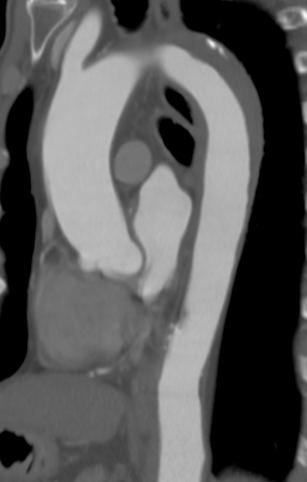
Oblique sagittal (candy-cane) CT angiography reformat of the thoracic aorta.
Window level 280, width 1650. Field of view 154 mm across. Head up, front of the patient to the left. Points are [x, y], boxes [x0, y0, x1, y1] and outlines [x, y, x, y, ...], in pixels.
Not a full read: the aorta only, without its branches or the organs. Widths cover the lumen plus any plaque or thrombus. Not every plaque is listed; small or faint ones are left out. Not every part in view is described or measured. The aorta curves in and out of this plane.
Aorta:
Ascending aorta outline [102, 139, 112, 139, 109, 151, 110, 176, 124, 215, 128, 235, 133, 243, 69, 243, 51, 208, 46, 192, 42, 152, 77, 147, 78, 144, 101, 142]: single lumen, without dissection or stenosis; this cut does not show the true width, greatest width here about 33 mm.
Aorta from the ascending part to the descending thoracic part outline [175, 30, 176, 36, 178, 30, 179, 36, 201, 37, 232, 54, 254, 90, 262, 150, 244, 221, 199, 221, 207, 123, 192, 94, 151, 56, 146, 63, 143, 58, 113, 138, 40, 153, 37, 137, 60, 69, 83, 54, 90, 60, 117, 50, 124, 54, 173, 37]: non-enhancing wall thickening beside the lumen, up to about 35 mm wide on this picture. Contrast-filled lumen: [87, 104]; [226, 173]. Wall thickening: outline [190, 34, 204, 39, 224, 57, 232, 54, 240, 73, 250, 80, 260, 107, 262, 150, 250, 205, 246, 120, 223, 77, 209, 63, 173, 43, 152, 51, 133, 50, 137, 45, 153, 44, 154, 39].
Aorta from the descending thoracic part to the diaphragm outline [199, 222, 243, 222, 240, 233, 245, 235, 237, 242, 242, 247, 235, 251, 205, 360, 201, 478, 158, 481, 155, 367, 167, 320, 179, 316, 179, 305, 185, 301]: no aneurysm, dissection or stenosis, greatest width here about 24 mm. Non-calcified wall material: outline [162, 347, 166, 350, 159, 379, 156, 381, 155, 367, 159, 363, 157, 359]; outline [203, 376, 205, 377, 202, 385, 204, 391, 203, 398, 200, 400, 199, 379].
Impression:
Non-enhancing wall thickening of the ascending aorta, aortic arch and descending thoracic aorta. Non-calcified plaque or thrombus.